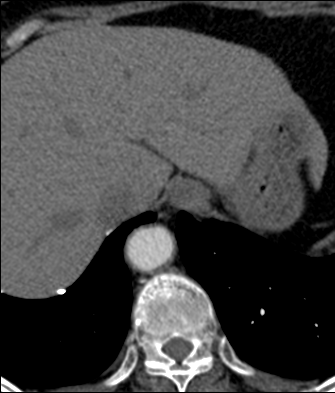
Axial CT angiography image of the chest.
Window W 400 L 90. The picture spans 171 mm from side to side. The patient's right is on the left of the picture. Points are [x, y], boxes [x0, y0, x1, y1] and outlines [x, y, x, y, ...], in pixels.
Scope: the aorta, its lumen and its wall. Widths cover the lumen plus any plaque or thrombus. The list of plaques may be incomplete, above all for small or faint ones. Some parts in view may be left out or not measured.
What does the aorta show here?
Descending thoracic aorta [123, 221, 178, 277]: not aneurysmal, dissected or narrowed, measuring 29 by 29 mm. Lumen: [150, 248]. Non-calcified plaque or thrombus: [167, 265], around most of the circumference, about 20 HU.